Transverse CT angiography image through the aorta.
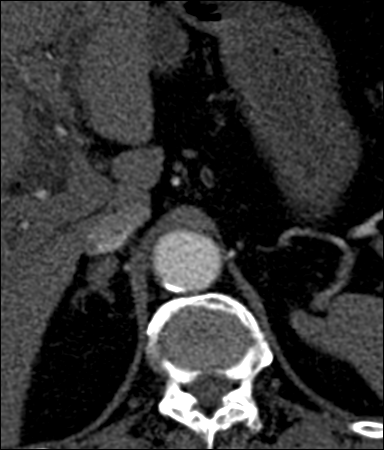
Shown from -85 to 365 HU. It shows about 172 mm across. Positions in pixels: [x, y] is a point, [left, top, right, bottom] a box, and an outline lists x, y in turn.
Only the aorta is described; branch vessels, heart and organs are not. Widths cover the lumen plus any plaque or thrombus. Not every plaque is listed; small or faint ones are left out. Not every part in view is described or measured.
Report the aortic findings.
Aorta: [155, 233, 219, 291]
- finding: wider than usual
- size: diameter about 28 mm
- patent lumen: about 200 HU
- wall calcification: [170, 287], on the right posterior side